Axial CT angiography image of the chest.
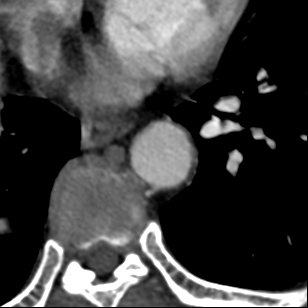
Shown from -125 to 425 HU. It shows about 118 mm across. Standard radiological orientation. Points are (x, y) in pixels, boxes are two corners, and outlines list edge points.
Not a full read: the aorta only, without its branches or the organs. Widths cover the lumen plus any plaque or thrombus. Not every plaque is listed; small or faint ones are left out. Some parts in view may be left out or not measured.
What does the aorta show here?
Descending thoracic aorta (133, 124)-(190, 186): single lumen, without aneurysm or stenosis, measuring 24 by 22 mm.